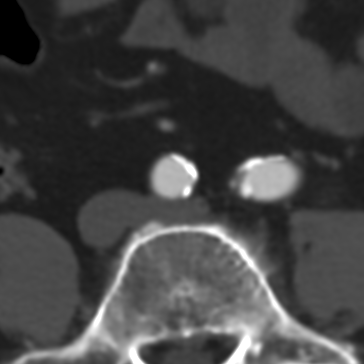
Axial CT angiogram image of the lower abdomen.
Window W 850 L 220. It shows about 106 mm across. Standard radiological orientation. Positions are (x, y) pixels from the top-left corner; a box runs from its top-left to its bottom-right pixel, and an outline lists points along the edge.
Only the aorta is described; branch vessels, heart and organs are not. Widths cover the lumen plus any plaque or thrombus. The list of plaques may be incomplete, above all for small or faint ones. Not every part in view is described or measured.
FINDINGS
Right iliac artery (173, 178): no dissection or stenosis seen.
Left iliac artery (253, 184): no dissection or stenosis seen.
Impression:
No dissection or stenosis here. Atherosclerosis, with calcified plaque.